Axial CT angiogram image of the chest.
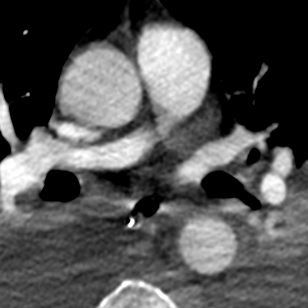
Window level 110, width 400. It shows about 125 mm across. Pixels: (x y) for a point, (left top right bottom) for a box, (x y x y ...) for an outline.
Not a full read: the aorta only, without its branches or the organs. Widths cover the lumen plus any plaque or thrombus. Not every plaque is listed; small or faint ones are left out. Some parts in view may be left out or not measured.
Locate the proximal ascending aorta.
(60 45 143 127).
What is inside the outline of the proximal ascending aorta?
Lumen: about 190 HU.
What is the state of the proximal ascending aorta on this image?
Single lumen, without aneurysm or stenosis.
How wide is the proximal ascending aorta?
34 x 33 mm.
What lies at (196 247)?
Lumen of the descending thoracic aorta.
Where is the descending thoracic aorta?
(179 213 237 273).
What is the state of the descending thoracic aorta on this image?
Single lumen, without aneurysm or stenosis.
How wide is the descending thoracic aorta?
Measuring 26 by 23 mm.
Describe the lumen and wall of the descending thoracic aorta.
Lumen: about 190 HU.